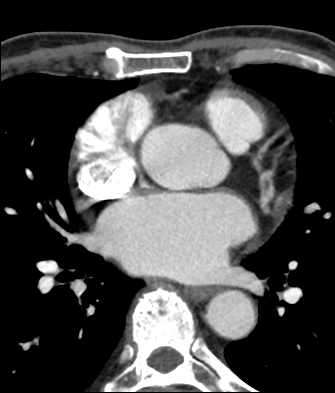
Transverse CT angiography image through the chest.
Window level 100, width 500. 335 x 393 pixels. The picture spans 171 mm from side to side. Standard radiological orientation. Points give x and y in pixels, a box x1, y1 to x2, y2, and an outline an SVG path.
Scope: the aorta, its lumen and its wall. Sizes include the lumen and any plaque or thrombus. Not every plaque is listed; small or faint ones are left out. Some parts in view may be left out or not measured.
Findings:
Descending thoracic aorta x1=208 y1=292 x2=253 y2=336: single lumen, without aneurysm or stenosis, about 23 mm across.
Summary:
No aneurysm, dissection or stenosis here.